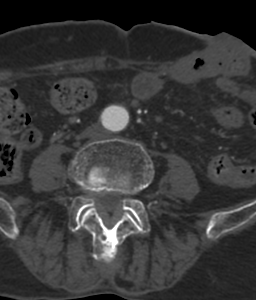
Axial CT angiogram image of the abdomen.
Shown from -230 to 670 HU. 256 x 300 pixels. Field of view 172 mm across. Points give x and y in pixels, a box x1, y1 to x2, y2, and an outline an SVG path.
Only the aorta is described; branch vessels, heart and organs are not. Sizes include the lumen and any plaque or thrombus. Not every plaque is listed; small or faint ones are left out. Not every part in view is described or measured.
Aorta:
Abdominal aorta outline M110 106L121 107L127 113V122L121 129L112 130L105 127L102 123V114Z: no aneurysm, dissection or stenosis, 18 x 17 mm.
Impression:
No aneurysm, dissection or stenosis here.